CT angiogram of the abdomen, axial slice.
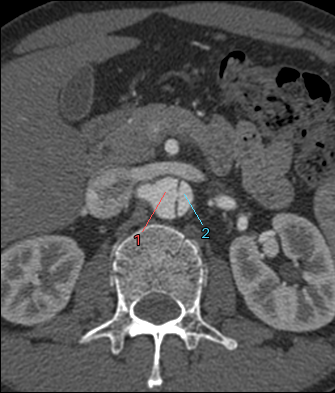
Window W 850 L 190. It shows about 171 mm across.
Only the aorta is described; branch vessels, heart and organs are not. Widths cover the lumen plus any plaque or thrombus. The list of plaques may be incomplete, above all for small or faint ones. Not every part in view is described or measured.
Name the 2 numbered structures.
1. False lumen of the abdominal aorta.
2. True lumen of the abdominal aorta.
Dissection of the abdominal aorta.